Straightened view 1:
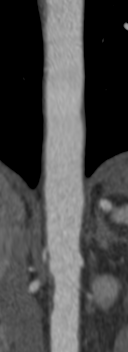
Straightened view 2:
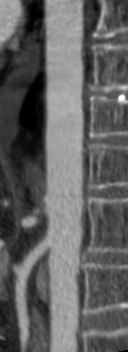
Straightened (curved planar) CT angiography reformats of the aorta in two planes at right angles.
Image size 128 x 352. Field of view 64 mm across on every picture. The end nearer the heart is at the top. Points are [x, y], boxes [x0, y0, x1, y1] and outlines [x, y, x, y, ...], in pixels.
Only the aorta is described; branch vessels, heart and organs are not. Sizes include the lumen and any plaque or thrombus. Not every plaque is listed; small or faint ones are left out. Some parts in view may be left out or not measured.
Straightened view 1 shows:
Aorta from the descending thoracic part to the abdominal part [45, 0, 83, 351]: no aneurysm, dissection or stenosis, greatest width here about 19 mm. Non-calcified plaque or thrombus: [52, 291], near 40 HU.
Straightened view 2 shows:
Aorta from the descending thoracic part to the abdominal part [45, 0, 84, 351]: not aneurysmal, dissected or narrowed, greatest width here about 18 mm.
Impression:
No aneurysm, dissection or stenosis here. Atherosclerosis, with non-calcified plaque or thrombus.